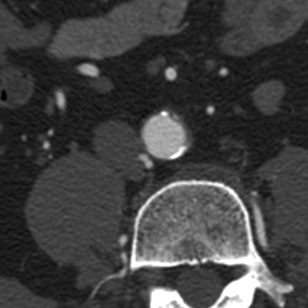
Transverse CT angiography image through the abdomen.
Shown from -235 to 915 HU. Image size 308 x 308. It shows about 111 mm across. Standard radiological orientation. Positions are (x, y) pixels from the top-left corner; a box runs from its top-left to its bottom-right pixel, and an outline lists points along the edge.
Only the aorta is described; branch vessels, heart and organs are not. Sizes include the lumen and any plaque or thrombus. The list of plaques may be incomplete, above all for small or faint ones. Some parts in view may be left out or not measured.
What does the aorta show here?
Abdominal aorta (143, 112)-(188, 157): no aneurysm, dissection or stenosis, 18 x 15 mm. Wall calcification: (163, 113), on the anterior side; (176, 155), along the left posterior wall.